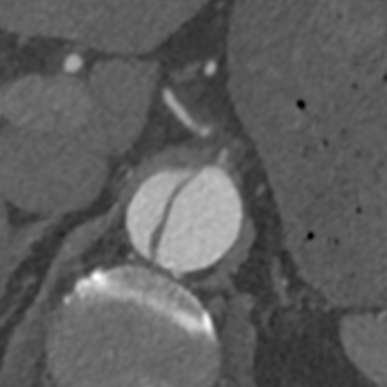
Axial CT angiography image of the aorta.
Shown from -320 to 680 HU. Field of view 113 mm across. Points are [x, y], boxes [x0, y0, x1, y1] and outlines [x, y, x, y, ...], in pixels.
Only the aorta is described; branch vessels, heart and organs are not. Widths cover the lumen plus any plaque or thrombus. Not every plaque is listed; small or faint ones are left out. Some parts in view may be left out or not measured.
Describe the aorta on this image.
Aorta [126, 166, 240, 273]: dissection, 34 x 30 mm. True lumen: outline [159, 171, 190, 171, 191, 175, 171, 192, 142, 254, 131, 241, 126, 211, 138, 187], along the right wall, near 360 HU. False lumen: outline [205, 166, 224, 171, 238, 192, 238, 236, 221, 255, 215, 254, 214, 262, 201, 269, 173, 273, 156, 262, 156, 247, 172, 199], along the left wall, near 380 HU.